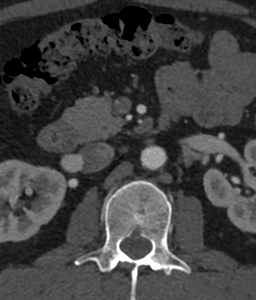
Axial CT angiogram image of the abdomen.
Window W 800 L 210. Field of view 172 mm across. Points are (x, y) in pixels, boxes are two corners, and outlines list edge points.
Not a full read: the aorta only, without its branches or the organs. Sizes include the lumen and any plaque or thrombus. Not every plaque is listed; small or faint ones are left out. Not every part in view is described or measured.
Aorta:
Abdominal aorta (141, 147)-(164, 168): single lumen, without aneurysm or stenosis, measuring 17 by 15 mm. Patent lumen: near 310 HU.
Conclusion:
No aneurysm, dissection or stenosis here.